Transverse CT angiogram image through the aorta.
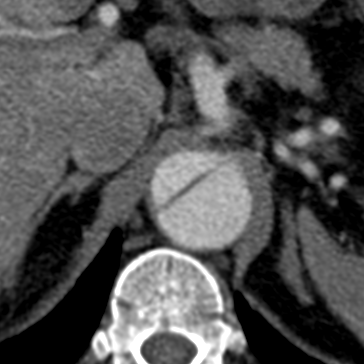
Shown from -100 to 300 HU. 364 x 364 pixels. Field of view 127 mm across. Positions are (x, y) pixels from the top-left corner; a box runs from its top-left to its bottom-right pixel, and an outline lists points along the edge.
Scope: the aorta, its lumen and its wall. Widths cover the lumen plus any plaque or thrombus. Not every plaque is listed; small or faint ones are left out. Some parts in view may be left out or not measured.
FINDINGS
Aorta (152, 150)-(250, 248): dissected, with a true and a false lumen, diameter about 36 mm. True lumen: outline (180, 150) (218, 152) (219, 158) (166, 204) (155, 208) (152, 198) (154, 169) (166, 157), along the right anterior wall, about 180 HU. False lumen: outline (226, 154) (242, 169) (250, 194) (250, 212) (245, 228) (230, 243) (219, 248) (192, 248) (176, 243) (159, 225) (159, 210) (166, 209) (168, 203) (200, 182) (207, 175) (205, 169), along the left posterior wall, about 170 HU.
Impression:
Dissection of the aorta.